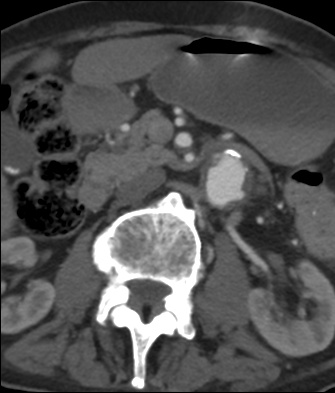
Transverse CT angiogram image through the abdomen.
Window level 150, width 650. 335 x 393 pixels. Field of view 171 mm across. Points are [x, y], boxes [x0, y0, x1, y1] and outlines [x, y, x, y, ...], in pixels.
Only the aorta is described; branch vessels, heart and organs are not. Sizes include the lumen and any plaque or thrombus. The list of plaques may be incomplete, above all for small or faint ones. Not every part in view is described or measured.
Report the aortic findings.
Abdominal aorta: outline [227, 151, 235, 151, 244, 161, 251, 175, 251, 186, 240, 201, 215, 203, 208, 196, 204, 172, 215, 157, 221, 152]
- finding: no aneurysm, dissection or stenosis
- size: about 24 mm wide, cut at a slant
- contrast-filled lumen: [224, 182]
- non-calcified plaque or thrombus: outline [221, 155, 223, 158, 219, 164, 210, 168, 209, 173, 205, 176, 207, 165, 215, 157], on the right anterior side; outline [244, 165, 251, 175, 251, 186, 243, 197, 240, 187, 244, 179], on the left side
- calcified plaque: [233, 153], along the anterior wall